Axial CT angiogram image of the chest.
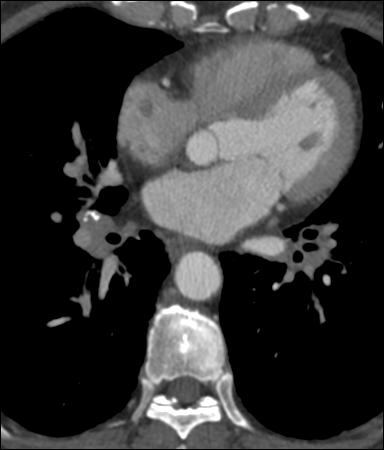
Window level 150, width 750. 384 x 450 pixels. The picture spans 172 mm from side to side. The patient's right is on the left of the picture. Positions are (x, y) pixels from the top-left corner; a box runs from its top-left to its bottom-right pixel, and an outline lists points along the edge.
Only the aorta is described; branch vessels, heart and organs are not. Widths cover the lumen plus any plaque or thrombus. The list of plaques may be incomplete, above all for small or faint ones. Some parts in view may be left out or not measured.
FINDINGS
Descending thoracic aorta outline (189, 254) (206, 255) (215, 266) (218, 284) (205, 297) (192, 297) (180, 290) (177, 273) (180, 264): single lumen, without aneurysm or stenosis, 20 x 18 mm.
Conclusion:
No aneurysm, dissection or stenosis here.